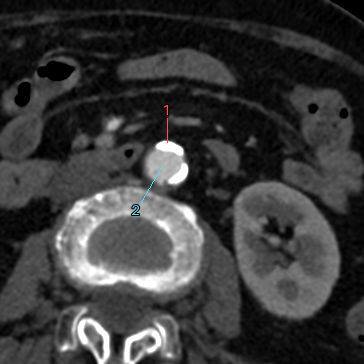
CT angiogram of the abdomen, axial slice.
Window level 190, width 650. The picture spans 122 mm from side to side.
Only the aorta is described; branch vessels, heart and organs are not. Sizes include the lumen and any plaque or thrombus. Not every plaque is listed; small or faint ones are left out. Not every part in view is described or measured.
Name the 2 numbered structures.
1. Calcified plaque in the abdominal aorta.
2. Patent lumen of the abdominal aorta.
No aneurysm, dissection or stenosis here. Atherosclerosis, with calcified plaque.